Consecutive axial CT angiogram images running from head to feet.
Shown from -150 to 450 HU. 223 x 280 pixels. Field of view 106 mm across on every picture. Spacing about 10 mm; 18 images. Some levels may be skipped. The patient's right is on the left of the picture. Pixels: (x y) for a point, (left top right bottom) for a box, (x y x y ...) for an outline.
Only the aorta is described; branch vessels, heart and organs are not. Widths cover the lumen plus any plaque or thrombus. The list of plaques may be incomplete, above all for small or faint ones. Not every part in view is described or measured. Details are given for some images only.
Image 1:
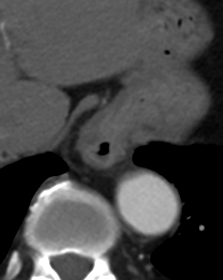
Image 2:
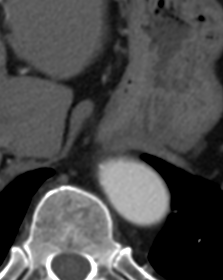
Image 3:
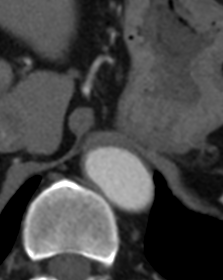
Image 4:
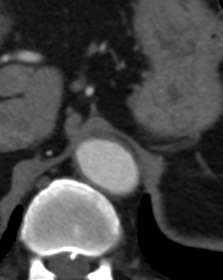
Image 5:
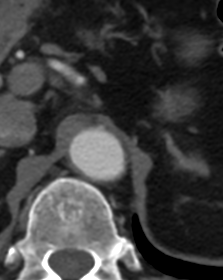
Image 2. Aorta (100 160 167 223): not aneurysmal, dissected or narrowed, about 24 mm wide, cut at a slant.
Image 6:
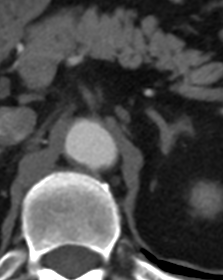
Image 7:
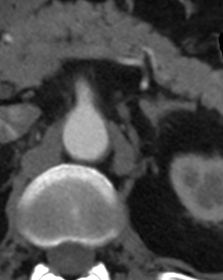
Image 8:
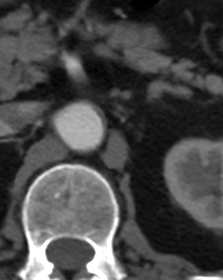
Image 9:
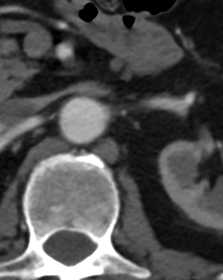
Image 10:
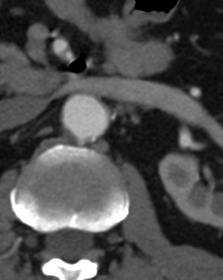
Image 8. Abdominal aorta (59 103 104 149): not aneurysmal, dissected or narrowed, diameter about 22 mm.
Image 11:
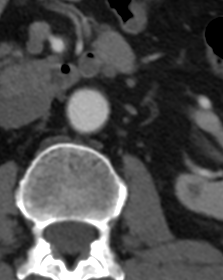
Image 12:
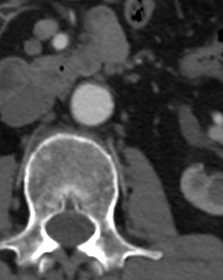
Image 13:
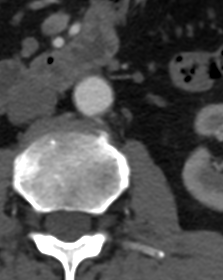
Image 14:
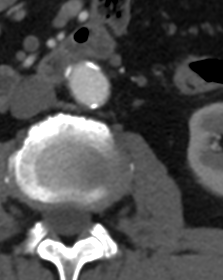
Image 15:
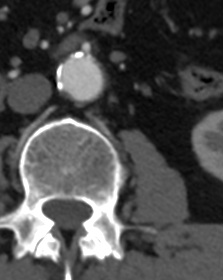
Image 13. Abdominal aorta (76 78 111 114): single lumen, without aneurysm or stenosis, diameter about 17 mm.
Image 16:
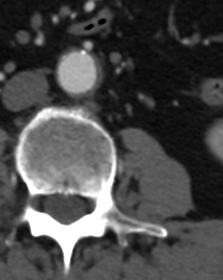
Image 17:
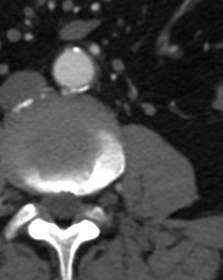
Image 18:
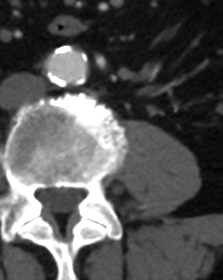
Image 16. Abdominal aorta (59 52 95 92): not aneurysmal, dissected or narrowed, measuring 20 by 18 mm.
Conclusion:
No aneurysm, dissection or stenosis on these images. Atherosclerosis, with calcified and non-calcified wall material.